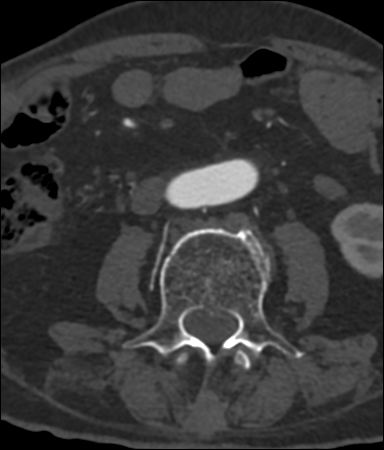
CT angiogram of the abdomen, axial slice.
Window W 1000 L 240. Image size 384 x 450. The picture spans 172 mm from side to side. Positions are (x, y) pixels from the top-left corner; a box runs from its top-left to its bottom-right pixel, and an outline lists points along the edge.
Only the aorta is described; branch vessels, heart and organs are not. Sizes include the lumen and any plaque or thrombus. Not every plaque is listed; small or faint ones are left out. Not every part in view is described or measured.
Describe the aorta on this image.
[{"segment": "abdominal aorta", "location": "(167, 159)-(257, 207)", "finding": "not aneurysmal, dissected or narrowed", "size": "cut lengthwise, about 18 mm wide", "patent lumen": "about 500 HU"}]